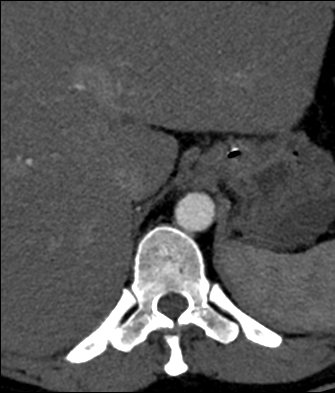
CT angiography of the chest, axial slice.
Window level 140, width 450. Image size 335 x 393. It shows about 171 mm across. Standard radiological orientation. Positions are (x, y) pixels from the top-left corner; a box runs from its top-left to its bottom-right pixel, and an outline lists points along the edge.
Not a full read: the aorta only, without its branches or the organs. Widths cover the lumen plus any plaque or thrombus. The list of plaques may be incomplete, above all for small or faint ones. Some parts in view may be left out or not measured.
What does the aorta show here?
Descending aorta: outline (189, 194) (206, 195) (213, 204) (210, 223) (200, 230) (187, 230) (177, 222) (178, 203)
- finding: unremarkable
- size: measuring 20 by 19 mm